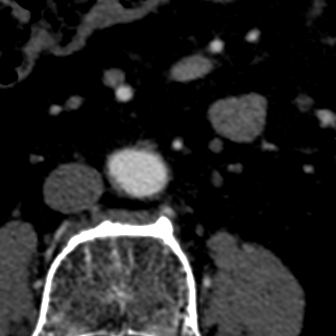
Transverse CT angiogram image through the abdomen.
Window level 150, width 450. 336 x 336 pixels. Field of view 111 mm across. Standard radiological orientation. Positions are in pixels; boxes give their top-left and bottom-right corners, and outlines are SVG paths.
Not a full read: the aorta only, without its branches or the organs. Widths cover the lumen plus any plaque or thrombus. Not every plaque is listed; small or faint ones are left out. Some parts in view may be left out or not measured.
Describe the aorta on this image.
Abdominal aorta outline M126 149L147 151L160 160L166 170V181L158 191L133 195L115 181L109 173V160Z: not aneurysmal, dissected or narrowed, short axis about 15 mm (oblique cut).